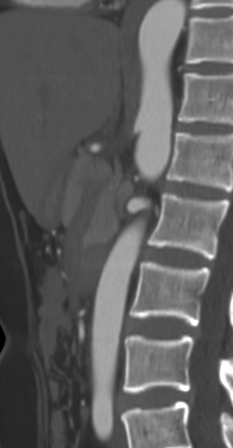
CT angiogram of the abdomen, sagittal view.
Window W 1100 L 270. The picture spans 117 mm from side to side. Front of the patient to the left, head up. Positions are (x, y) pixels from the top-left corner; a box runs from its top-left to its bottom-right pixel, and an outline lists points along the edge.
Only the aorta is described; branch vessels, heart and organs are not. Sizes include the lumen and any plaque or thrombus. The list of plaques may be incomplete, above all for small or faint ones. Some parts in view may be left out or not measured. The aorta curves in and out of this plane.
Findings:
Aorta from the descending thoracic part to the abdominal part (135, 0)-(185, 179): single lumen, without aneurysm or stenosis, up to about 19 mm wide on this picture.
Abdominal aorta outline (132, 224) (143, 224) (142, 236) (129, 276) (127, 286) (130, 292) (125, 300) (127, 304) (124, 305) (121, 320) (111, 384) (112, 412) (102, 412) (93, 402) (95, 391) (92, 364) (94, 305) (98, 283) (108, 256) (122, 232): single lumen, without aneurysm or stenosis, greatest width here about 15 mm.
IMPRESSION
No aneurysm, dissection or stenosis here.